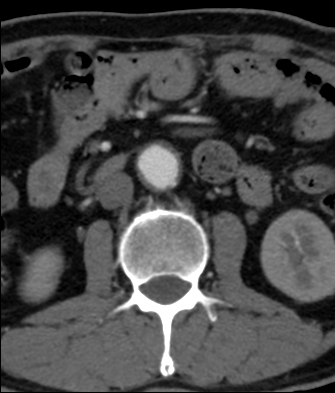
CT angiogram of the abdomen, axial slice.
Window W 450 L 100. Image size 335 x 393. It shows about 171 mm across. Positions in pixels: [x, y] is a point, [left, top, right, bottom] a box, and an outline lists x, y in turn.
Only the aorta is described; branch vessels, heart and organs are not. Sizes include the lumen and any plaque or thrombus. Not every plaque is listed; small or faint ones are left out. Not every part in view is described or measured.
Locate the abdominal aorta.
Outline [152, 145, 158, 145, 175, 156, 177, 172, 172, 185, 158, 188, 144, 177, 139, 168, 139, 157].
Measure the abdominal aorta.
23 x 19 mm.
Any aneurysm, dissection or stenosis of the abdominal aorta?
No aneurysm, dissection or stenosis.
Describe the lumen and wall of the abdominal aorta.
Lumen: near 210 HU.